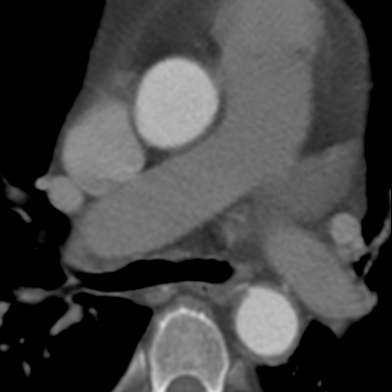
Transverse CT angiogram image through the chest.
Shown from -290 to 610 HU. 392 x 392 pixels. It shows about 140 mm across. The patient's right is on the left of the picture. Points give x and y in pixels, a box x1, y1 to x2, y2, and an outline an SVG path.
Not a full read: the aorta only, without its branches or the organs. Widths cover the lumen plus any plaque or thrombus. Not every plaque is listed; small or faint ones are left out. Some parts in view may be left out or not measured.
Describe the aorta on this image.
Ascending aorta x1=137 y1=60 x2=216 y2=145: not aneurysmal, dissected or narrowed, short axis about 28 mm (oblique cut).
Descending thoracic aorta x1=236 y1=283 x2=301 y2=361: no aneurysm, dissection or stenosis, 28 x 23 mm. Patent lumen: (x=266, y=322), about 360 HU. Non-calcified plaque or thrombus: (x=258, y=357), on the posterior side; (x=276, y=357), on the posterior side.